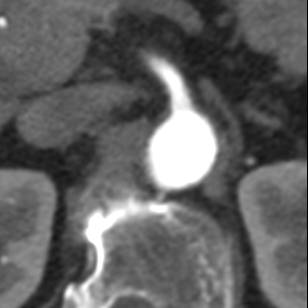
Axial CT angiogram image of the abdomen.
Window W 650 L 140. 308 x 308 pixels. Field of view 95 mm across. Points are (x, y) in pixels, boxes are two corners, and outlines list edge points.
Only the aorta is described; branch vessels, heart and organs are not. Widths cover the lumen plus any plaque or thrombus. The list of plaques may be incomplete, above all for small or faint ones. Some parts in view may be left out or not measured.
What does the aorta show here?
Abdominal aorta outline (174, 108) (194, 108) (203, 114) (214, 130) (216, 154) (203, 178) (179, 189) (166, 189) (150, 173) (148, 147) (154, 130): single lumen, without aneurysm or stenosis, about 21 mm wide, cut at a slant.